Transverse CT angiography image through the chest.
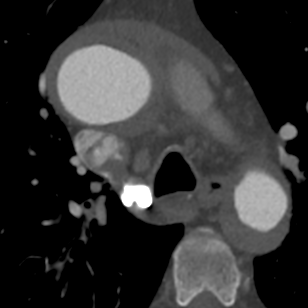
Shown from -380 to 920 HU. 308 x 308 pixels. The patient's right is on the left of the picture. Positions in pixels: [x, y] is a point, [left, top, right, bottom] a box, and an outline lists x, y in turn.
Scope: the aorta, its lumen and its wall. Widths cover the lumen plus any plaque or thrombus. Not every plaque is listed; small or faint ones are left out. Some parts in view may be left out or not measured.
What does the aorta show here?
Descending aorta [221, 160, 289, 251]: dissection, with two lumens. True lumen: outline [249, 171, 265, 173, 281, 187, 285, 195, 287, 207, 280, 220, 268, 230, 258, 230, 242, 222, 234, 204, 234, 189]. False lumen: [249, 237], around most of the circumference, about 60 HU.